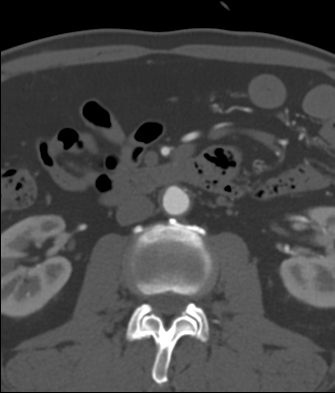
CT angiogram of the abdomen, axial slice.
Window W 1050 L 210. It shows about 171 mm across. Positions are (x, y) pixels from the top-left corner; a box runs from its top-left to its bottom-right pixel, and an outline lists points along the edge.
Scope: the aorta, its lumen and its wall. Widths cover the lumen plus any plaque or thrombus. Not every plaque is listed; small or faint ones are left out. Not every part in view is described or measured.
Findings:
Abdominal aorta (162, 186)-(189, 214): not aneurysmal, dissected or narrowed, measuring 15 by 14 mm.
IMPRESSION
No aneurysm, dissection or stenosis here.